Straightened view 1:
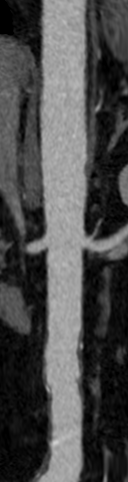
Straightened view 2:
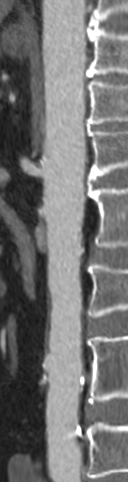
CT angiogram: the aorta straightened along its center line, two perpendicular views.
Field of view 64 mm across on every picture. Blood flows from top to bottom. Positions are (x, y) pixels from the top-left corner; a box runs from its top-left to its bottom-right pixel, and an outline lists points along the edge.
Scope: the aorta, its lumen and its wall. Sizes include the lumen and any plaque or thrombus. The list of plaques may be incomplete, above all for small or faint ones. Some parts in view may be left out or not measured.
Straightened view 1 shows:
Aorta from the descending thoracic part to the abdominal part: outline (44, 0) (84, 0) (86, 157) (77, 336) (83, 364) (83, 374) (78, 376) (83, 385) (80, 468) (75, 481) (34, 478) (52, 438) (47, 428) (48, 397) (43, 395) (47, 390) (40, 382) (46, 374) (49, 340) (45, 328) (49, 321) (49, 249) (41, 147)
- finding: no aneurysm, dissection or stenosis
- size: up to about 22 mm wide on this picture
- non-calcified plaque or thrombus: outline (48, 449) (52, 454) (49, 467) (42, 474) (39, 469); (50, 401); (80, 364)
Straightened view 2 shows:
Aorta from the descending thoracic part to the abdominal part: outline (45, 0) (84, 0) (84, 199) (77, 276) (80, 374) (84, 378) (83, 398) (76, 408) (82, 443) (79, 481) (54, 481) (51, 476) (49, 391) (43, 389) (43, 372) (50, 369) (44, 337) (50, 252) (40, 165) (47, 114)
- finding: single lumen, without aneurysm or stenosis
- size: up to about 21 mm wide on this picture
- non-calcified plaque or thrombus: (47, 328); (47, 384)
- wall calcification: (78, 430); (82, 380)
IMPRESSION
No aneurysm, dissection or stenosis here. Atherosclerosis, with calcified and non-calcified wall material.